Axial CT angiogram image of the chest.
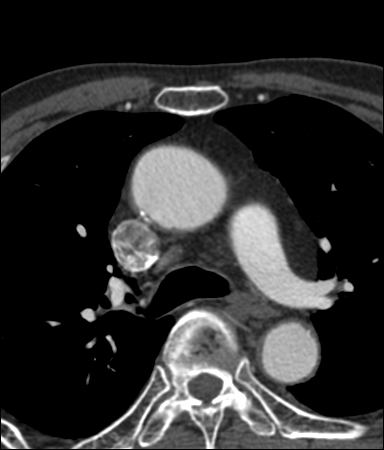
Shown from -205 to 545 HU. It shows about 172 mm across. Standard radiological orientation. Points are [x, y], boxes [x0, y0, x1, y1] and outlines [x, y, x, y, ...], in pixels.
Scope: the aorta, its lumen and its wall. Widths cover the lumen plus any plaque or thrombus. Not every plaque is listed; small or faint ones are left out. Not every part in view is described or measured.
Findings:
Ascending aorta [132, 146, 225, 228]: borderline calibre; not dissected or narrowed, about 37 mm wide, cut at a slant.
Descending aorta [255, 318, 317, 381]: not aneurysmal, dissected or narrowed, about 29 mm across. Lumen: [289, 353]. Non-calcified wall material: outline [259, 340, 262, 340, 261, 363, 258, 363, 255, 357], on the right side.
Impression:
Borderline calibre of the ascending aorta. Atherosclerosis, with non-calcified plaque or thrombus.